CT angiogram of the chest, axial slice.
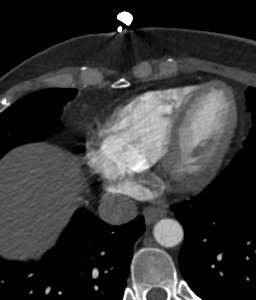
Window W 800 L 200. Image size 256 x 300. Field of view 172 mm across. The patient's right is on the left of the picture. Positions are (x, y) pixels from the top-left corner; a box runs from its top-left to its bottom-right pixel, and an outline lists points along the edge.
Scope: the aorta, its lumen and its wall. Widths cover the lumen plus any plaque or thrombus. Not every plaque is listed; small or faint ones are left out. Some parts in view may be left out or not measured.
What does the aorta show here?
Descending aorta: outline (164, 219) (175, 221) (182, 231) (181, 239) (172, 246) (162, 245) (154, 236) (155, 225)
- finding: unremarkable
- size: about 19 mm across
- patent lumen: near 360 HU